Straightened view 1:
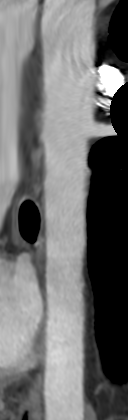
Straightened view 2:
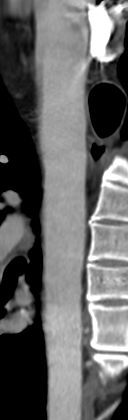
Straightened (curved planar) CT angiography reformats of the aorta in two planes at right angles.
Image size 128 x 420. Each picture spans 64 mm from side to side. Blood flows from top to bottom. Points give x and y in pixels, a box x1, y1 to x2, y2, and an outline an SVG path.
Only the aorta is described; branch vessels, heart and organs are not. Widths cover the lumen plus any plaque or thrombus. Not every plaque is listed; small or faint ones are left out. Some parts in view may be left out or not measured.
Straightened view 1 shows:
Aorta from the ascending part to the descending thoracic part x1=41 y1=0 x2=99 y2=419: not aneurysmal, dissected or narrowed, up to about 25 mm wide on this picture.
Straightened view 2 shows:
Aorta from the ascending part to the descending thoracic part x1=36 y1=0 x2=89 y2=419: not aneurysmal, dissected or narrowed, greatest width here about 26 mm.
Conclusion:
No aneurysm, dissection or stenosis here.